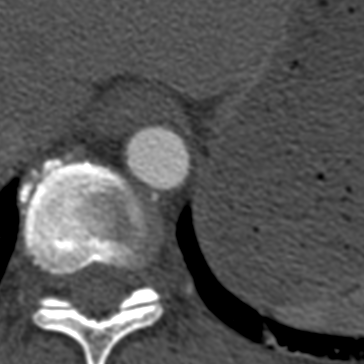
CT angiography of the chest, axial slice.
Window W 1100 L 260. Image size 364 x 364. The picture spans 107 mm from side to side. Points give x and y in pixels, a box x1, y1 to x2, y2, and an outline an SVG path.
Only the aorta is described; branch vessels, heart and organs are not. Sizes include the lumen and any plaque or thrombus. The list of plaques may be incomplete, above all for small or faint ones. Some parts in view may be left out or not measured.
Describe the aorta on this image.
Descending thoracic aorta x1=128 y1=128 x2=186 y2=186: no aneurysm, dissection or stenosis, diameter about 18 mm.